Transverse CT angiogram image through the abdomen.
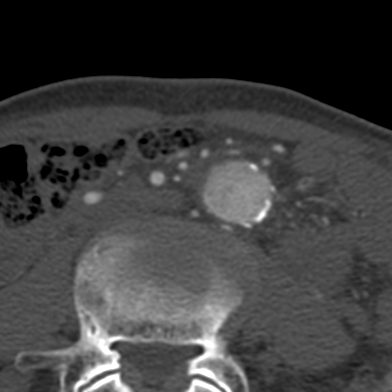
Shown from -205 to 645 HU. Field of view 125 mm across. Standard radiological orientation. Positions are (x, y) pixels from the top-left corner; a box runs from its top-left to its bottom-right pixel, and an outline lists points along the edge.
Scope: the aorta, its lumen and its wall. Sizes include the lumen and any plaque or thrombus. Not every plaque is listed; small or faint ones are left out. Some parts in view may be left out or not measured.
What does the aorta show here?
Abdominal aorta outline (239, 158) (252, 158) (271, 181) (271, 205) (250, 224) (220, 218) (210, 212) (203, 201) (209, 175) (218, 166): no aneurysm, dissection or stenosis, 22 x 21 mm. Lumen: about 250 HU. Wall calcification: (252, 165), on the anterior side; (262, 214), along the left posterior wall.